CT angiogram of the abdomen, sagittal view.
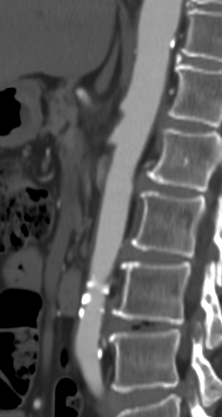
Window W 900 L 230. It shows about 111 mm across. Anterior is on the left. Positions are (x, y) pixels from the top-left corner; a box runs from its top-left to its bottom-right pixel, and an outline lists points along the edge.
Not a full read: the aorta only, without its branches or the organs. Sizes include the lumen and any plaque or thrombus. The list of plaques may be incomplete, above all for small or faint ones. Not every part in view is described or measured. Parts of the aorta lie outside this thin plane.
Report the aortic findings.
Aorta from the descending thoracic part to the abdominal part outline (144, 0) (181, 0) (180, 13) (160, 103) (133, 170) (121, 245) (106, 277) (110, 288) (97, 342) (100, 368) (82, 368) (75, 353) (78, 312) (87, 291) (123, 100) (133, 75): not aneurysmal, dissected or narrowed, greatest width here about 19 mm. Calcified plaque: (85, 298); (90, 284); (99, 353); (105, 290); (172, 43).